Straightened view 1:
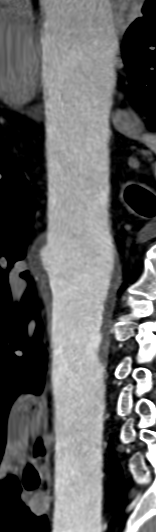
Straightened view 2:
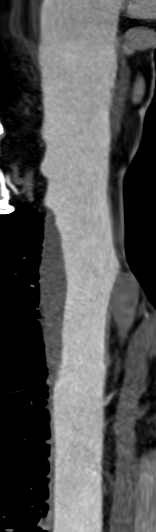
Straightened (curved planar) CT angiogram reformats of the aorta in two planes at right angles.
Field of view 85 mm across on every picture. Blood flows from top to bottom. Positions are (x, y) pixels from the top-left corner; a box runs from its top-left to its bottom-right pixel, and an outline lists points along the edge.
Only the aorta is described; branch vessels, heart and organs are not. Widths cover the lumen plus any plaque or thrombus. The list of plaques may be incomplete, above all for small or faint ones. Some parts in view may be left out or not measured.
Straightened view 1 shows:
Aorta from the ascending part to the arch (41, 0)-(118, 194): wider than usual in the ascending part, greatest width here about 40 mm.
Aorta from the arch to the descending thoracic part (26, 188)-(121, 393): non-enhancing thickening of the wall, up to about 46 mm wide on this picture, about 11 cm long. Wall thickening: outline (44, 233) (46, 243) (40, 250) (39, 259) (52, 294) (50, 342) (44, 339) (44, 327) (49, 324) (46, 321) (46, 306) (35, 282) (40, 277) (27, 261) (31, 244); (51, 348); outline (114, 252) (117, 254) (121, 267) (115, 302) (110, 308) (112, 312) (109, 316) (111, 320) (108, 328) (110, 337) (109, 341) (105, 343) (107, 355) (104, 358) (107, 365) (104, 367) (98, 361) (97, 352) (102, 339) (100, 327) (104, 309) (103, 302) (110, 284).
Descending thoracic aorta (53, 394)-(103, 531): no aneurysm, dissection or stenosis, up to about 25 mm wide on this picture.
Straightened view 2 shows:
Aorta from the ascending part to the arch (39, 0)-(123, 194): mild dilatation in the ascending part, greatest width here about 41 mm.
Aorta from the arch to the descending thoracic part (39, 185)-(118, 396): non-enhancing thickening of the wall, up to about 40 mm wide on this picture, about 12 cm long. Patent lumen: (87, 242). Wall thickening: (53, 285); (111, 299).
Descending thoracic aorta (53, 391)-(102, 531): no aneurysm, dissection or stenosis, greatest width here about 26 mm.
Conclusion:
Mild dilatation of the ascending aorta. Non-enhancing wall thickening of the aortic arch and descending thoracic aorta.